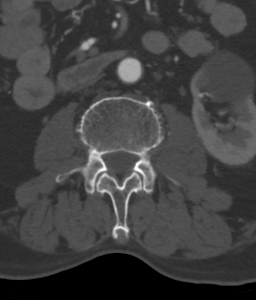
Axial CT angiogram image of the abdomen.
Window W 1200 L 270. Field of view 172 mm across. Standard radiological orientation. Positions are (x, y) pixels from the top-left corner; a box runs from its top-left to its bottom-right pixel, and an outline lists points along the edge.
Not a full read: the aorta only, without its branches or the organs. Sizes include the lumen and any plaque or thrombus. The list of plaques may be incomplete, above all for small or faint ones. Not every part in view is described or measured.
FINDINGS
Abdominal aorta (118, 58)-(140, 81): unremarkable, 17 x 15 mm.
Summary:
Normal aorta here.